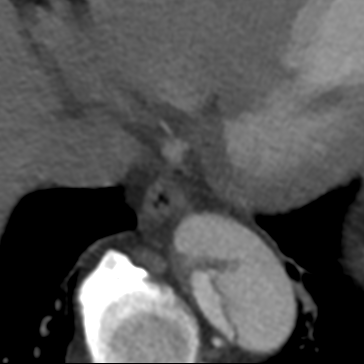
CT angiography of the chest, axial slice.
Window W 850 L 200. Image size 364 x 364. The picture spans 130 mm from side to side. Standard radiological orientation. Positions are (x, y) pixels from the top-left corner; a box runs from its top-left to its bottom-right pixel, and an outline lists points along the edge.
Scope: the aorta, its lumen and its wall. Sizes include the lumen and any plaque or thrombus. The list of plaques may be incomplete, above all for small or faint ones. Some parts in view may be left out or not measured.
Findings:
Descending thoracic aorta (175, 215)-(295, 350): dissection, with two lumens, seen along its length, about 31 mm in width. True lumen: outline (210, 270) (215, 272) (210, 284) (221, 297) (227, 325) (225, 332) (205, 315) (192, 291) (192, 274). False lumen: (261, 303), about 260 HU. Non-calcified plaque or thrombus: (185, 266), about 90 HU.
IMPRESSION
Dissection of the descending thoracic aorta.